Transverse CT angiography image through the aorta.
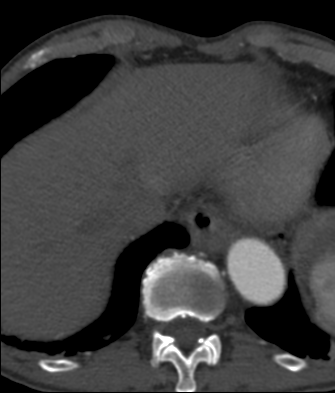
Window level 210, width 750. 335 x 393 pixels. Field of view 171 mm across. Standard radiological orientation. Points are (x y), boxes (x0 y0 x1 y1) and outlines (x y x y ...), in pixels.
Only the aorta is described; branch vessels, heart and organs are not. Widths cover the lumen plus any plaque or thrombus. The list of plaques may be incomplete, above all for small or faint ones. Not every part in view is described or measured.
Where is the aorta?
Outline (242 238 257 238 262 241 273 250 281 262 285 283 282 291 271 302 256 303 246 299 231 280 228 273 228 252 231 246).
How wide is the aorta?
Short axis about 27 mm (oblique cut).
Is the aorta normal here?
Single lumen, without aneurysm or stenosis.
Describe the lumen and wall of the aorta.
Lumen: about 330 HU.